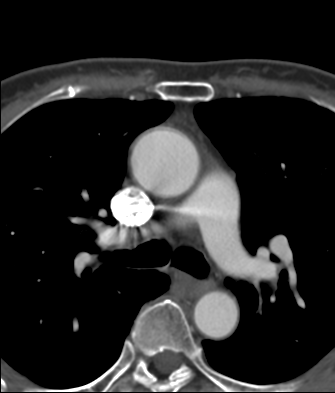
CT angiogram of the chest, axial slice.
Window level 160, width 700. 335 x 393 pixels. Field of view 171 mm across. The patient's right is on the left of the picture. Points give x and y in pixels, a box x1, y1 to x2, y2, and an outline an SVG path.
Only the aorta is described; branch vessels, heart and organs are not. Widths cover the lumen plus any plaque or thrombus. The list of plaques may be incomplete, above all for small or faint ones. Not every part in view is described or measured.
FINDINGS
Ascending aorta x1=134 y1=131 x2=197 y2=194: no aneurysm, dissection or stenosis, 34 x 32 mm. Contrast-filled lumen: near 300 HU.
Descending aorta x1=195 y1=293 x2=236 y2=336: single lumen, without aneurysm or stenosis, 22 x 21 mm.
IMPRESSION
No aneurysm, dissection or stenosis here.